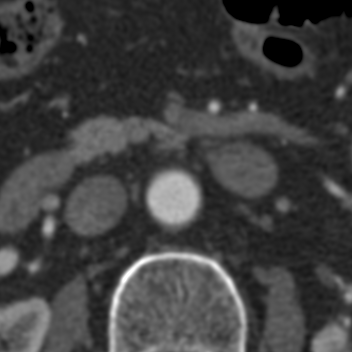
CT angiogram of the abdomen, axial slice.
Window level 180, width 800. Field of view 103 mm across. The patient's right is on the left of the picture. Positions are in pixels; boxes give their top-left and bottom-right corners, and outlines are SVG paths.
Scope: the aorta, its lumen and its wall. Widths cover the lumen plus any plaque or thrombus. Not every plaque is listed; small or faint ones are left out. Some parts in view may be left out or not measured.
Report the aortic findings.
Abdominal aorta outline M164 172H183L197 186V208L181 224L162 222L148 205L150 186Z: single lumen, without aneurysm or stenosis, about 15 mm across. Patent lumen: near 340 HU.